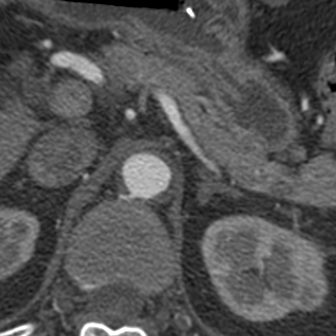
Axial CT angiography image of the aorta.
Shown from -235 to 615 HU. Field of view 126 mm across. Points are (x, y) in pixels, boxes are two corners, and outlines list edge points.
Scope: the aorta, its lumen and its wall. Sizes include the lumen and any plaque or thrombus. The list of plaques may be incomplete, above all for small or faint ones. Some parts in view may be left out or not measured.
FINDINGS
Aorta (124, 153)-(169, 197): single lumen, without aneurysm or stenosis, diameter about 17 mm.
Conclusion:
No aneurysm, dissection or stenosis here.